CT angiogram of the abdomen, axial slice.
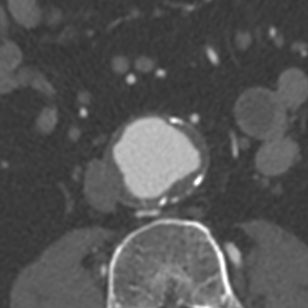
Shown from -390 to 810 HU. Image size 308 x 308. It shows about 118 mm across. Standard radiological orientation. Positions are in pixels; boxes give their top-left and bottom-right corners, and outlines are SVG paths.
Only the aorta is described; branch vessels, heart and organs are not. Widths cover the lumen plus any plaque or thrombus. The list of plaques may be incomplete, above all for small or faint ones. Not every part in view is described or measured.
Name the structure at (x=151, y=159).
Lumen of the abdominal aorta.
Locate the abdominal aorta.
Outline M157 115L181 118L196 133L203 150L201 182L166 205L138 208L120 201L110 191L104 179V156L113 141L132 124Z.
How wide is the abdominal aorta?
Measuring 40 by 34 mm.
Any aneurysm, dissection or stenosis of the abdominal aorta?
Aneurysmal dilatation.
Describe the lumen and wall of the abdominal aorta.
Lumen: (x=151, y=159), near 470 HU. Non-calcified plaque or thrombus: (x=114, y=178), on the right posterior side; (x=177, y=187), on the left posterior side; (x=191, y=136), on the left anterior side. Calcified plaque: (x=162, y=201), on the posterior side; (x=173, y=120), along the left anterior wall; (x=197, y=181), on the left posterior side.